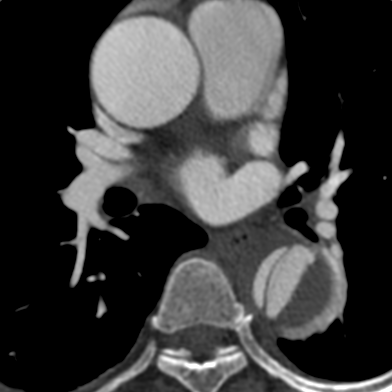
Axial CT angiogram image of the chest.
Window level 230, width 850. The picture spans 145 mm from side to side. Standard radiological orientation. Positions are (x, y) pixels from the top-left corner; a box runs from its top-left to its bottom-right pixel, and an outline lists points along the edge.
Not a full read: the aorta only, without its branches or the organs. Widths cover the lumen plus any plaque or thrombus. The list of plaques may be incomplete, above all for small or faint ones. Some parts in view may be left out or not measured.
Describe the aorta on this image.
Proximal ascending aorta (89, 17)-(196, 127): mildly dilated, 40 x 40 mm. Lumen: near 400 HU.
Descending aorta (237, 233)-(330, 321): dissection, measuring 36 by 31 mm. True lumen: (258, 289), on the right side. False lumen: (286, 269), about 350 HU. Non-calcified plaque or thrombus: outline (275, 233) (286, 233) (287, 236) (261, 262) (252, 277) (252, 306) (243, 305) (240, 302) (242, 275) (237, 274) (239, 259) (248, 247), on the right anterior side; outline (319, 256) (328, 262) (329, 271) (328, 292) (322, 309) (303, 321) (284, 321) (306, 267), on the left posterior side.
The ascending aorta is spared here and on the rest of the scan: Stanford type B.